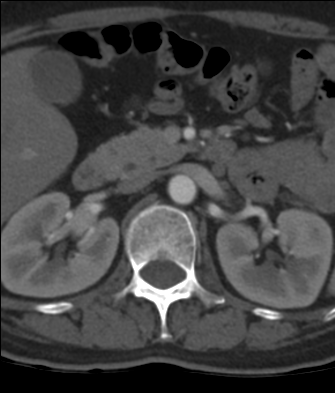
CT angiogram of the abdomen, axial slice.
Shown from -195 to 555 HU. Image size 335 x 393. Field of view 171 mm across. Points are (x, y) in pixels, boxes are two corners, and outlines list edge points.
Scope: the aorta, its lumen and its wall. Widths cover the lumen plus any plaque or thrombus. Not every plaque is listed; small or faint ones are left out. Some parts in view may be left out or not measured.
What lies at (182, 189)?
Patent lumen of the abdominal aorta.
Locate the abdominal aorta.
(169, 176)-(194, 202).
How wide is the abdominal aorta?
Diameter about 14 mm.
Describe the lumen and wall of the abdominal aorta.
Patent lumen: about 290 HU.
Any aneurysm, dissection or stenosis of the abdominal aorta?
Normal.